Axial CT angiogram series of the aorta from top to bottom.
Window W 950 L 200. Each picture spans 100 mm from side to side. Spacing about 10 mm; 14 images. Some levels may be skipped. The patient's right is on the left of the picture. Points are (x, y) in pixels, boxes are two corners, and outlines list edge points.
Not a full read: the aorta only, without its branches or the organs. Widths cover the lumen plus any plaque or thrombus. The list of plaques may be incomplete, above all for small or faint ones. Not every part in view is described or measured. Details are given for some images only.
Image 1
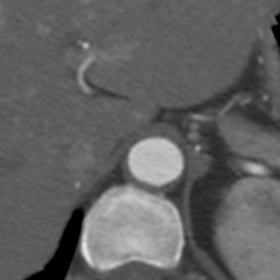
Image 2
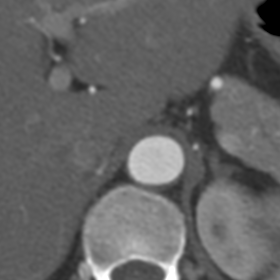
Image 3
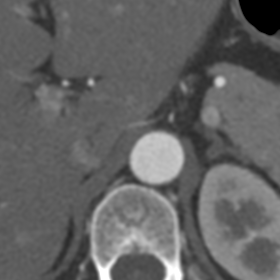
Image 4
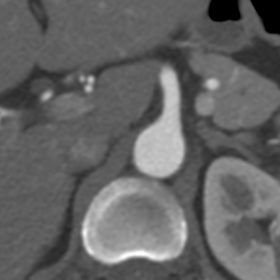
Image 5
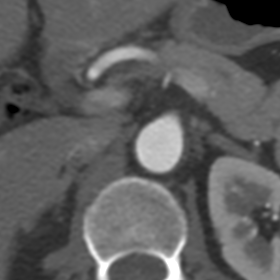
Image 2. Aorta outline (152, 135) (169, 137) (182, 150) (182, 168) (178, 176) (167, 183) (140, 183) (129, 172) (132, 147) (140, 139): not aneurysmal, dissected or narrowed, 20 x 18 mm.
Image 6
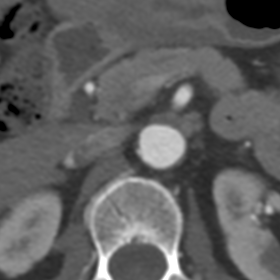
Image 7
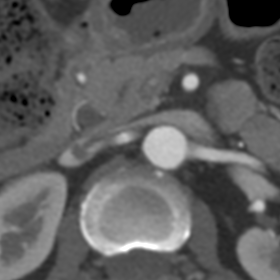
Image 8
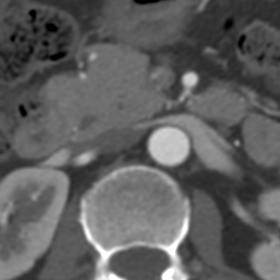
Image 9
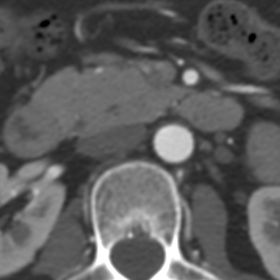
Image 6. Abdominal aorta outline (152, 124) (171, 126) (184, 139) (182, 155) (165, 168) (155, 168) (138, 156) (140, 134): no aneurysm, dissection or stenosis, 17 x 16 mm.
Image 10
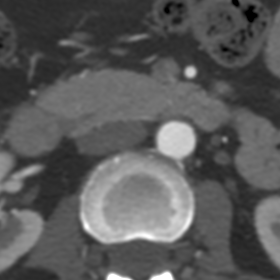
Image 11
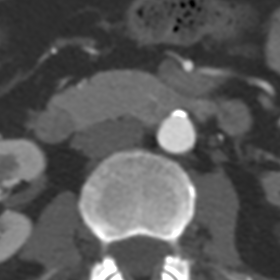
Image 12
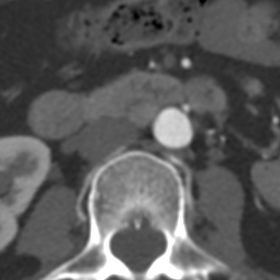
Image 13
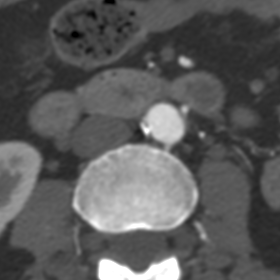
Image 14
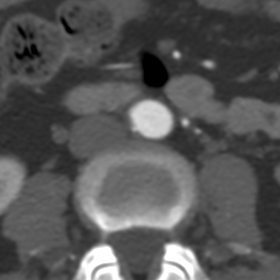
Image 11. Abdominal aorta outline (172, 109) (182, 109) (193, 126) (193, 144) (182, 153) (168, 151) (159, 144) (159, 126): not aneurysmal, dissected or narrowed, short axis about 12 mm (oblique cut). Calcified plaque: (180, 113), on the anterior side.
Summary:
No aneurysm, dissection or stenosis on these images. Atherosclerosis, with aortic wall calcification.